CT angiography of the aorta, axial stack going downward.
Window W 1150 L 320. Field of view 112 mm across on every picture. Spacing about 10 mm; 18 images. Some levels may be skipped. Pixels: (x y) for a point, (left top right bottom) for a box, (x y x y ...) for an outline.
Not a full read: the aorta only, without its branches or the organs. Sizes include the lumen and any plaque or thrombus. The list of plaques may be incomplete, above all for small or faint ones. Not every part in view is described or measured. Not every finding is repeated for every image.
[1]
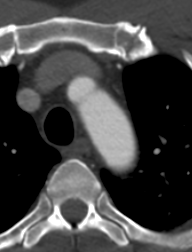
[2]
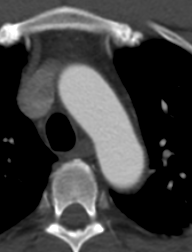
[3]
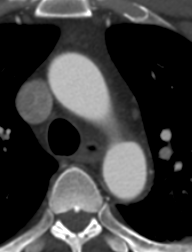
Image 2. Aortic arch outline (72 64 87 65 96 71 115 93 127 114 133 132 143 151 143 168 139 180 128 187 120 188 114 186 104 176 92 139 65 108 58 94 60 74 67 66): normal, cut lengthwise, about 28 mm wide.
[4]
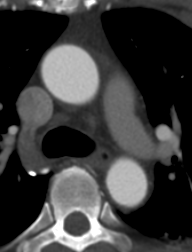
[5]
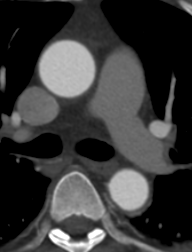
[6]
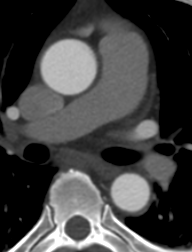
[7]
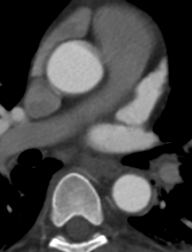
Image 6. Ascending aorta (40 39 96 94): single lumen, without aneurysm or stenosis, about 33 mm across. Descending thoracic aorta (111 173 149 211): unremarkable, diameter about 23 mm.
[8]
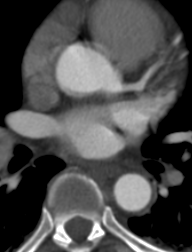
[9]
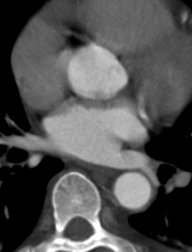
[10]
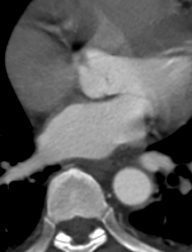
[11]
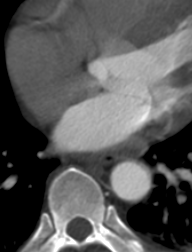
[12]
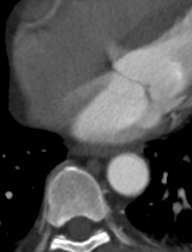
Image 10. Descending thoracic aorta (113 167 152 205): normal, about 23 mm across.
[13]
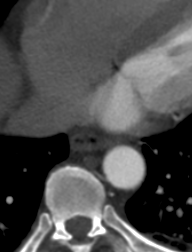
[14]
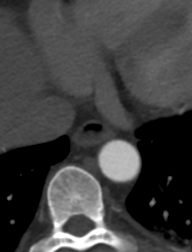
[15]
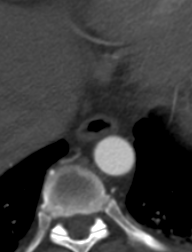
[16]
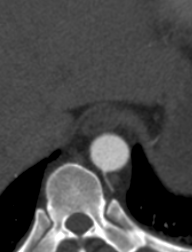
Image 15. Aorta (94 136 134 174): normal, measuring 24 by 23 mm.
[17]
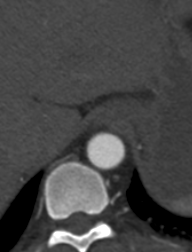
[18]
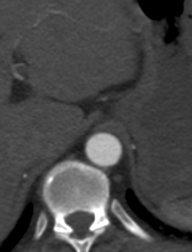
Image 18. Aorta (86 133 120 166): unremarkable, diameter about 20 mm.
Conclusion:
Borderline calibre of the ascending aorta, seen from images 4 to 9. No dissection or stenosis on these images.